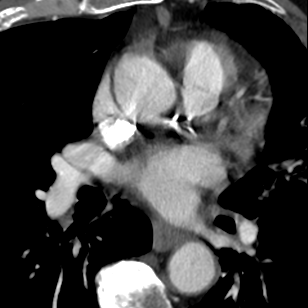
CT angiogram of the chest, axial slice.
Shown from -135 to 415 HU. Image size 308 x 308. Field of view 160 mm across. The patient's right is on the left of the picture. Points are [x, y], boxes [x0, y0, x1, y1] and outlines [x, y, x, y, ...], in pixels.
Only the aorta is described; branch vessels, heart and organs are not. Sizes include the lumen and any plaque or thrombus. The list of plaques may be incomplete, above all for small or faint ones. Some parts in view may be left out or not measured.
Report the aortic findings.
[{"segment": "ascending aorta", "location": "[111, 50, 174, 120]", "finding": "no dissection or stenosis seen; the true width is hard to judge on this cut", "size": "short axis about 32 mm (oblique cut)"},
{"segment": "descending aorta", "location": "[164, 238, 221, 295]", "finding": "single lumen, without aneurysm or stenosis", "size": "measuring 30 by 30 mm", "patent lumen": "outline [189, 243, 199, 245, 206, 251, 204, 254, 207, 256, 206, 260, 213, 268, 212, 277, 205, 285, 195, 290, 178, 288, 170, 276, 170, 263, 174, 255], near 260 HU", "non-calcified wall material": "[217, 263], nearly circumferential, about 50 HU"}]